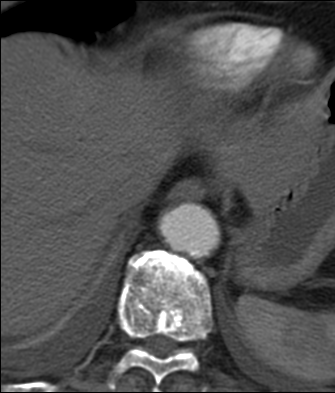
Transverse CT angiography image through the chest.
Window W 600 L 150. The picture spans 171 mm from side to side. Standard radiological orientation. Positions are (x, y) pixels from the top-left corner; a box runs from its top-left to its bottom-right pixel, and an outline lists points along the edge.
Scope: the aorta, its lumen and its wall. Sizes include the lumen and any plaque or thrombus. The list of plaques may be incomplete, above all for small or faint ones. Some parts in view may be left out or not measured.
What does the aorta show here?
Descending thoracic aorta: (161, 204)-(216, 256)
- finding: no aneurysm, dissection or stenosis
- size: 30 x 25 mm